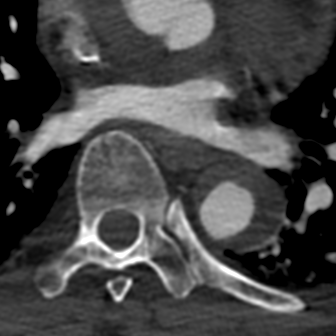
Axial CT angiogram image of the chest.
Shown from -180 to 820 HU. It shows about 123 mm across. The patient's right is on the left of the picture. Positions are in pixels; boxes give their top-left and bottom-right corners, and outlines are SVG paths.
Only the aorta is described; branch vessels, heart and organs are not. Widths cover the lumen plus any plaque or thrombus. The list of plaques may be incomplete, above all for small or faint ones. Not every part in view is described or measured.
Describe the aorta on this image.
[{"segment": "descending aorta", "location": "x1=200 y1=168 x2=279 y2=258", "finding": "non-enhancing wall thickening beside the lumen", "size": "measuring 32 by 27 mm", "contrast-filled lumen": "outline M224 181H231L252 194L254 212L248 224L235 235L214 238L200 220V205L207 194Z, along the right wall, 45% of the cross-section", "wall thickening": "(x=265, y=218), along the left wall"}]